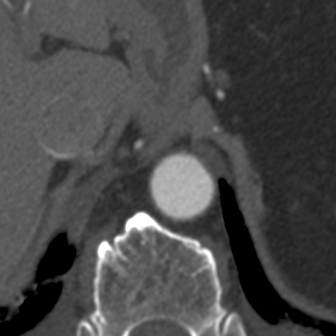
Axial CT angiogram image of the aorta.
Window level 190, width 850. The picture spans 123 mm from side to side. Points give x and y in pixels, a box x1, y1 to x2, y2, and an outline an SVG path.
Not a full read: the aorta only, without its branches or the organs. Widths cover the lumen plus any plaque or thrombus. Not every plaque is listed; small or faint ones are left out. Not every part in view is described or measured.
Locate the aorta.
Outline M176 154L195 158L213 184L208 204L191 217L167 215L152 195L154 171L165 158Z.
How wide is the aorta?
About 23 mm across.
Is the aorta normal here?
No aneurysm, dissection or stenosis.
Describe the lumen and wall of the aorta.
Patent lumen: near 350 HU.